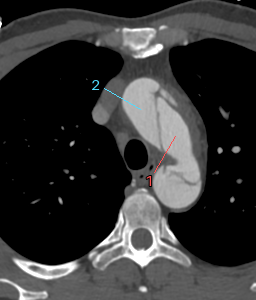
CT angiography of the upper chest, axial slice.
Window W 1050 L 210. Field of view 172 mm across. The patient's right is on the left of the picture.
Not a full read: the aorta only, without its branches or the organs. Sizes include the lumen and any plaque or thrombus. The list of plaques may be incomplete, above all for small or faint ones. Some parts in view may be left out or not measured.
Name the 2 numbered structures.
1. True lumen of the aortic arch.
2. False lumen of the aortic arch.
Dissection of the aortic arch.